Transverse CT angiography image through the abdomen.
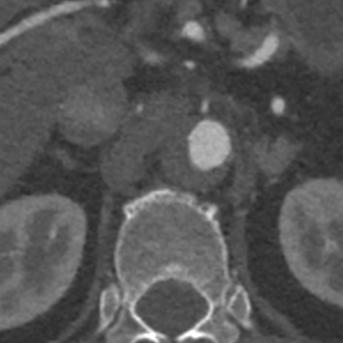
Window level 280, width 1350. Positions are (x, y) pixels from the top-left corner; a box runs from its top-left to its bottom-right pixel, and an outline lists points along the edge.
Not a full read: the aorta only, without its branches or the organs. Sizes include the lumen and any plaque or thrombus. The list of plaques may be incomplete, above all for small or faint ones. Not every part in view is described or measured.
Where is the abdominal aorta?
(164, 120)-(230, 188).
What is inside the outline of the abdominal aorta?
True lumen: (208, 145), along the left anterior wall. False lumen: outline (183, 127) (190, 129) (186, 148) (189, 162) (195, 168) (225, 167) (211, 186) (184, 188) (164, 168) (164, 146), on the right posterior side, near 60 HU.
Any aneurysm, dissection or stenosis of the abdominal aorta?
Dissected, with a true and a false lumen.